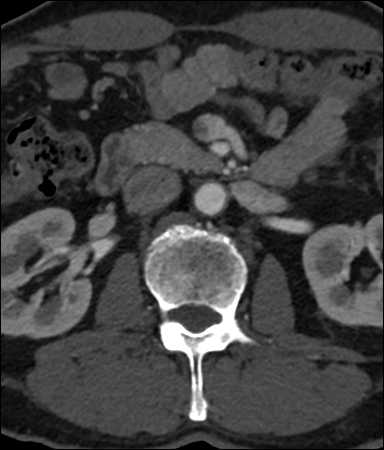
Transverse CT angiography image through the abdomen.
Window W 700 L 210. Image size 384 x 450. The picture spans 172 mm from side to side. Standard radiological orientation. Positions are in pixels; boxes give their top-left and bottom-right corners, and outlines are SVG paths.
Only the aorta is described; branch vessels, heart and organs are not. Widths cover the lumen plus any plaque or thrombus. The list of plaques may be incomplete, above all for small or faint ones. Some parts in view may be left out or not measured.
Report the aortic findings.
Abdominal aorta outline M206 183H216L224 191V203L214 213H205L195 204V194Z: no aneurysm, dissection or stenosis, measuring 14 by 13 mm.